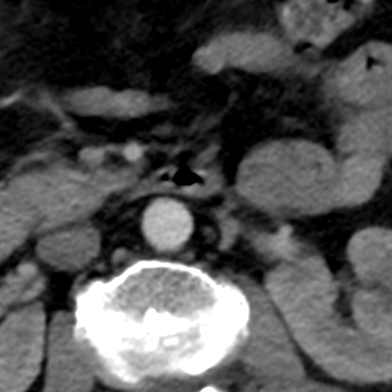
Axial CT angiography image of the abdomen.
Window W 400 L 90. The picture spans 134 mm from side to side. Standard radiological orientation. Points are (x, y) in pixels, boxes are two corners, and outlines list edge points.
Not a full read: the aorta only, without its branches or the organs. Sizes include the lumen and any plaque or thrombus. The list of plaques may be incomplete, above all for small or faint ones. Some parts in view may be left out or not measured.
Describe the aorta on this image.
Abdominal aorta (143, 199)-(191, 249): not aneurysmal, dissected or narrowed, about 17 mm across.